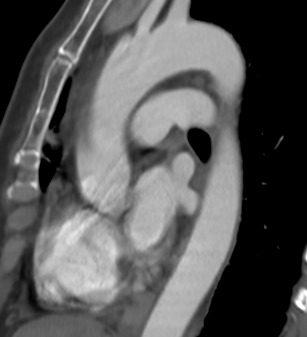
Oblique sagittal (candy-cane) CT angiography reformat of the thoracic aorta.
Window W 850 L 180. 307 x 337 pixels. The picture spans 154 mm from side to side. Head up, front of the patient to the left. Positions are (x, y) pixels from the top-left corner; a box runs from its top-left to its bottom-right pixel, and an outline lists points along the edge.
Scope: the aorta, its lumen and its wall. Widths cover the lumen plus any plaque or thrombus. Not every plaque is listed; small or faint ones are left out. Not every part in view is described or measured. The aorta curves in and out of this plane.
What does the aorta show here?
[{"segment": "aorta from the ascending part to the arch", "location": "outline (170, 20) (184, 20) (189, 25) (212, 25) (226, 35) (239, 55) (241, 71) (236, 88) (229, 93) (226, 87) (225, 91) (205, 66) (186, 66) (165, 74) (149, 86) (127, 112) (122, 123) (122, 154) (92, 154) (94, 103) (104, 68) (117, 47) (142, 32) (153, 32)", "finding": "not aneurysmal, dissected or narrowed", "size": "up to about 25 mm wide on this picture"},
{"segment": "aorta from the descending thoracic part to the diaphragm", "location": "outline (225, 138) (226, 142) (229, 139) (232, 143) (232, 161) (236, 163) (237, 185) (237, 206) (228, 248) (179, 336) (143, 336) (148, 320) (193, 236) (195, 226) (200, 219) (210, 178) (220, 161)", "finding": "single lumen, without aneurysm or stenosis", "size": "greatest width here about 19 mm"}]